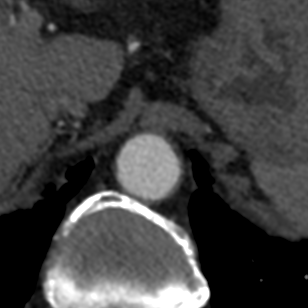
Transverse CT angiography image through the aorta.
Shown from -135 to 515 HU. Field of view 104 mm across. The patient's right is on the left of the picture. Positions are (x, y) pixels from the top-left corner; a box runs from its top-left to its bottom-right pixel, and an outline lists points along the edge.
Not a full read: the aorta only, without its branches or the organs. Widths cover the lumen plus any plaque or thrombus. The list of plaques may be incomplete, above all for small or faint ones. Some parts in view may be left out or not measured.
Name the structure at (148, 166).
Patent lumen of the aorta.
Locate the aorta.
(119, 135)-(179, 199).
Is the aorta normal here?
Single lumen, without aneurysm or stenosis.
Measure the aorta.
Measuring 22 by 20 mm.
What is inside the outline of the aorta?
Patent lumen: about 280 HU.